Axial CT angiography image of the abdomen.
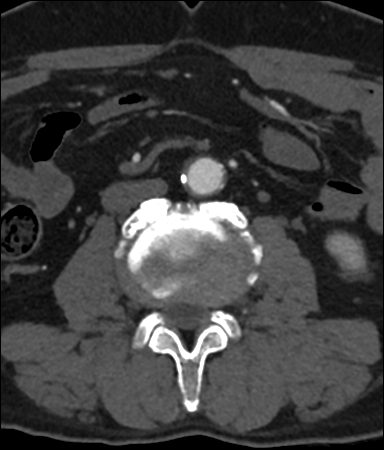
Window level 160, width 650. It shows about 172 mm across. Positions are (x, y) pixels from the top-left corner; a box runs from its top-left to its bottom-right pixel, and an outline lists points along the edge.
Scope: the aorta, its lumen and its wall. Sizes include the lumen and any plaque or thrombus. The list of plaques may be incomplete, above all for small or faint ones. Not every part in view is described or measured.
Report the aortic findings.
Abdominal aorta: (186, 159)-(221, 191)
- finding: single lumen, without aneurysm or stenosis
- size: 17 x 14 mm
- wall calcification: (186, 179), on the right side